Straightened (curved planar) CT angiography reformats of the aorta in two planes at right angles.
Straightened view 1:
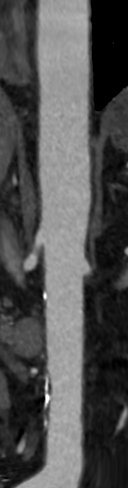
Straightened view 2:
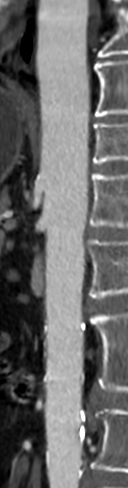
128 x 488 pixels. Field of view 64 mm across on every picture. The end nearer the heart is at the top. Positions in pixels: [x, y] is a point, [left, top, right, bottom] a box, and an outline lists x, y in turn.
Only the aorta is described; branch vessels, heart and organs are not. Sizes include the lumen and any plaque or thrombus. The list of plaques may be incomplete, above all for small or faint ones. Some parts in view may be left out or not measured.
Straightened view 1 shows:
Aorta from the descending thoracic part to the abdominal part [28, 0, 91, 487]: no aneurysm, dissection or stenosis, greatest width here about 26 mm. Calcified plaque: [45, 296]; [47, 397].
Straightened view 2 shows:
Aorta from the descending thoracic part to the abdominal part [33, 0, 89, 487]: not aneurysmal, dissected or narrowed, greatest width here about 26 mm. Calcified plaque: [80, 473]; [82, 432]; [83, 417].
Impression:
No aneurysm, dissection or stenosis here. Atherosclerosis, with calcified plaque.